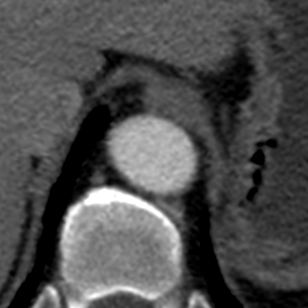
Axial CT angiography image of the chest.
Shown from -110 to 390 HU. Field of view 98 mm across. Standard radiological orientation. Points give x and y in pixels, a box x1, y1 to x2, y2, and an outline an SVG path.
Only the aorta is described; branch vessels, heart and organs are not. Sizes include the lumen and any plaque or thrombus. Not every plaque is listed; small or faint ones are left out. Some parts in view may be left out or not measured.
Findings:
Descending thoracic aorta outline M140 120L166 122L187 139L192 169L176 187L166 191L147 189L121 169L114 154L116 134L125 124Z: not aneurysmal, dissected or narrowed, about 22 mm wide, cut at a slant.
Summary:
No aneurysm, dissection or stenosis here.